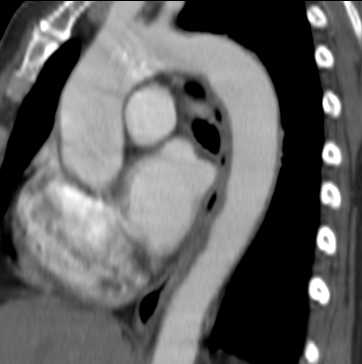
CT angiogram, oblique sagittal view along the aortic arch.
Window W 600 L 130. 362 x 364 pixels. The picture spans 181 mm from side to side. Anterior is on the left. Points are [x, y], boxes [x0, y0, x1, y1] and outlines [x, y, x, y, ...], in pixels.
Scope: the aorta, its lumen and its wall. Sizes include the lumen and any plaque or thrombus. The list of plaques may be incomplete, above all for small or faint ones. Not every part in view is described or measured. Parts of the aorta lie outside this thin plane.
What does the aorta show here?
Aorta from the ascending part to the diaphragm [60, 15, 281, 363]: single lumen, without aneurysm or stenosis, greatest width here about 31 mm. Non-calcified plaque or thrombus: [222, 204]; outline [268, 194, 270, 199, 263, 218, 252, 239, 247, 239, 246, 235, 261, 211]; outline [278, 142, 281, 144, 279, 166, 276, 181, 273, 183, 274, 187, 269, 192].